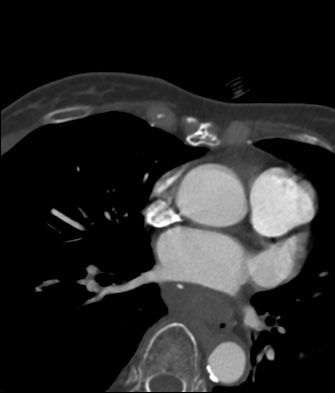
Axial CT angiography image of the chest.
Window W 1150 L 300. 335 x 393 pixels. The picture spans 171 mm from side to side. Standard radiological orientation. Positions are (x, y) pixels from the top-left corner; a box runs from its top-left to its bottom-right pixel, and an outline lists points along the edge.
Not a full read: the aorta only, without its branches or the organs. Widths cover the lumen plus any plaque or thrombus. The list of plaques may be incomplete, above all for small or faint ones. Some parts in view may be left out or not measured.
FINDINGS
Ascending aorta outline (202, 165) (223, 166) (239, 181) (244, 194) (245, 213) (236, 222) (225, 226) (199, 223) (190, 218) (177, 205) (178, 190) (183, 179) (193, 169): no aneurysm, dissection or stenosis, short axis about 31 mm (oblique cut). Patent lumen: near 530 HU.
Descending thoracic aorta outline (222, 339) (243, 341) (249, 348) (249, 367) (240, 384) (228, 385) (223, 382) (214, 382) (208, 375) (208, 346) (212, 342): no aneurysm, dissection or stenosis, diameter about 23 mm. Patent lumen: (227, 362), about 490 HU. Non-calcified plaque or thrombus: outline (215, 341) (221, 343) (208, 355) (208, 346), on the right anterior side; outline (236, 341) (243, 341) (249, 348) (249, 367) (243, 381) (233, 385) (233, 381) (244, 371) (245, 364) (244, 351) (235, 344), on the left side. Wall calcification: (213, 378), on the right posterior side.
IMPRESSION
No aneurysm, dissection or stenosis here. Atherosclerosis, with calcified and non-calcified wall material.